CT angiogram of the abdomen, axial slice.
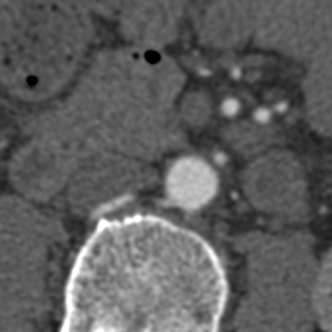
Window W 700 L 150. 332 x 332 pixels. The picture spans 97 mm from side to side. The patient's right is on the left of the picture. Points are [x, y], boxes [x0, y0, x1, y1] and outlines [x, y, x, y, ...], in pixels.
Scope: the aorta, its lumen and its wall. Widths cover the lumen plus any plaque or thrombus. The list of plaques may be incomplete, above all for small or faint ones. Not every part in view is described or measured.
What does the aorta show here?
Abdominal aorta [168, 158, 216, 207]: single lumen, without aneurysm or stenosis, measuring 15 by 14 mm.